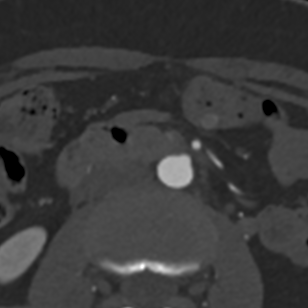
CT angiography of the abdomen, axial slice.
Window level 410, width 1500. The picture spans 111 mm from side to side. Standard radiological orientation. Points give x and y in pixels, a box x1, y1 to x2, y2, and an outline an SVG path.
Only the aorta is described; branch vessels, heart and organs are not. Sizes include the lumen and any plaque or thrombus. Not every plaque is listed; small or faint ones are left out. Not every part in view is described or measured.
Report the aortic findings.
Abdominal aorta x1=158 y1=156 x2=192 y2=186: normal, measuring 13 by 11 mm. Contrast-filled lumen: about 670 HU.